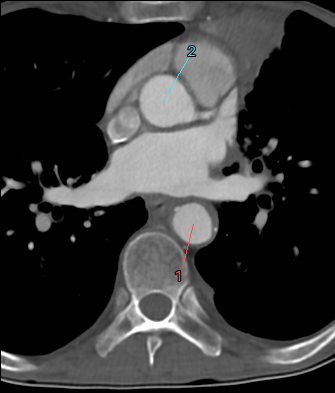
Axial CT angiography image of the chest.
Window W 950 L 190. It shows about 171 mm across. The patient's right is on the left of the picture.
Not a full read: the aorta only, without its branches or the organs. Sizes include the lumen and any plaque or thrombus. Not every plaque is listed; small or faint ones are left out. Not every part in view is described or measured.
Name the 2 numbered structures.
1. Patent lumen of the descending thoracic aorta.
2. Patent lumen of the proximal ascending aorta.
No aneurysm, dissection or stenosis here.